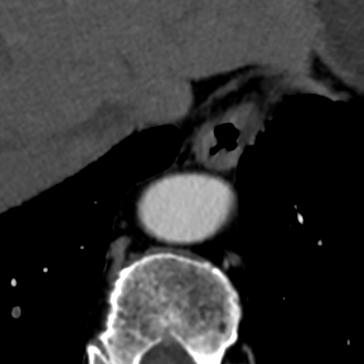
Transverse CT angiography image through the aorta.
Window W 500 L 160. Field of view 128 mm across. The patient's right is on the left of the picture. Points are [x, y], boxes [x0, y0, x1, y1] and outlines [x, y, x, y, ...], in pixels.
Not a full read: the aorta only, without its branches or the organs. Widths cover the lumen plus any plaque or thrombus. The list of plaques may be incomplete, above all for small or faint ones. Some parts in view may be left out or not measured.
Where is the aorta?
[140, 173, 232, 243].
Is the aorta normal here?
No aneurysm, dissection or stenosis.
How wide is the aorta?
Short axis about 25 mm (oblique cut).
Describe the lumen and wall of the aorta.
Patent lumen: near 260 HU.